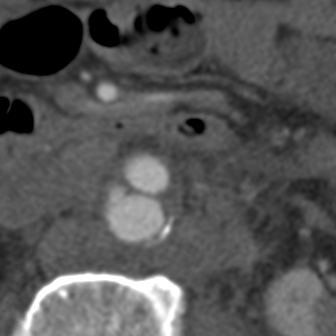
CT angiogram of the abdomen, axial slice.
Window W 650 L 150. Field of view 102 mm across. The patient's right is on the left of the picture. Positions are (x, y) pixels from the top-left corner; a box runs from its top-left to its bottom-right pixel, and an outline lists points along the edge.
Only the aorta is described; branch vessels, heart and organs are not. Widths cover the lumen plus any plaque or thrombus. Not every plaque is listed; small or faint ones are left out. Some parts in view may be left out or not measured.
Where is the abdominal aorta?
(106, 157)-(182, 241).
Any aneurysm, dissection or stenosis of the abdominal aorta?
Dissected, with a true and a false lumen.
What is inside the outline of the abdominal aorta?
True lumen: (147, 174), along the anterior wall, about 260 HU. False lumen: outline (115, 188) (124, 197) (141, 195) (160, 205) (162, 220) (152, 235) (129, 241) (110, 227) (108, 207), on the right posterior side, near 250 HU. Non-calcified plaque or thrombus: outline (121, 172) (139, 190) (137, 194) (124, 196) (119, 187) (111, 185), on the right anterior side; outline (170, 177) (182, 196) (178, 218) (173, 214) (165, 217) (161, 204) (153, 197), on the left side.
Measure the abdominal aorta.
26 x 23 mm.